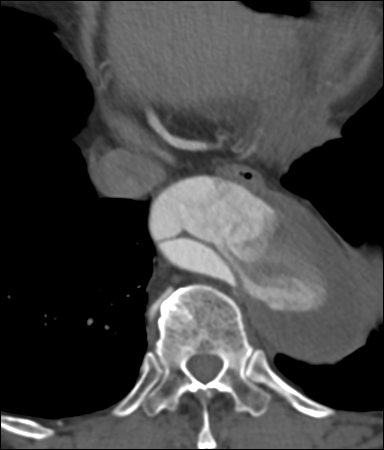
CT angiogram of the chest, axial slice.
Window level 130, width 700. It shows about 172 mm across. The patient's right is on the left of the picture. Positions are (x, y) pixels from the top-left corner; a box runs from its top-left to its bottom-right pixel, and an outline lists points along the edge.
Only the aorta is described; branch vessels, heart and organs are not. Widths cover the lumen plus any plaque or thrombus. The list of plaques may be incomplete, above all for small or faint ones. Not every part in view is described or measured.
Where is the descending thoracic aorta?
Outline (192, 177) (215, 177) (236, 183) (254, 195) (284, 198) (303, 204) (329, 231) (353, 279) (362, 308) (359, 333) (347, 353) (338, 360) (309, 363) (271, 348) (257, 331) (236, 290) (227, 281) (180, 267) (162, 252) (150, 230) (153, 204) (165, 189) (180, 180).
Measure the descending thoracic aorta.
Cut lengthwise, about 49 mm wide.
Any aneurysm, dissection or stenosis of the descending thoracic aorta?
Aneurysm with dissection.
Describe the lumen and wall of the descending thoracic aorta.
True lumen: (190, 255), about 310 HU. False lumen: outline (192, 177) (215, 177) (222, 180) (222, 249) (212, 242) (194, 236) (184, 228) (174, 236) (159, 241) (152, 235) (150, 215) (158, 196) (180, 180); outline (225, 182) (242, 186) (273, 210) (272, 221) (263, 221) (265, 228) (261, 236) (243, 242) (243, 249) (249, 246) (257, 252) (258, 258) (254, 260) (244, 261) (229, 249) (225, 250); outline (240, 274) (263, 288) (287, 288) (288, 291) (291, 288) (300, 290) (294, 282) (294, 279) (297, 279) (315, 293) (313, 305) (307, 309) (297, 308) (295, 300) (290, 302) (283, 298) (282, 309) (272, 308) (265, 300) (252, 296) (243, 287). Non-calcified plaque or thrombus: (306, 253), near 30 HU.